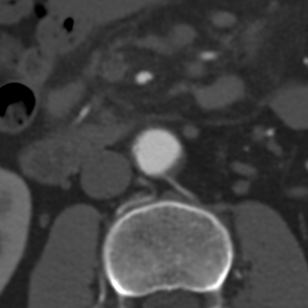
Axial CT angiography image of the abdomen.
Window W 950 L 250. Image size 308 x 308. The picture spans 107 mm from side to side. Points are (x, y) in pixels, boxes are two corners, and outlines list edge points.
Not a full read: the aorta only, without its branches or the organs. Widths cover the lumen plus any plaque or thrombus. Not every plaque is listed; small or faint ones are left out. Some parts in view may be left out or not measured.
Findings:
Abdominal aorta (134, 130)-(183, 177): no aneurysm, dissection or stenosis, 18 x 17 mm. Contrast-filled lumen: (156, 150), near 430 HU. Non-calcified wall material: outline (180, 156) (183, 163) (179, 169) (169, 177) (163, 177) (163, 172), along the left posterior wall.
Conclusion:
No aneurysm, dissection or stenosis here. Atherosclerosis, with non-calcified plaque or thrombus.